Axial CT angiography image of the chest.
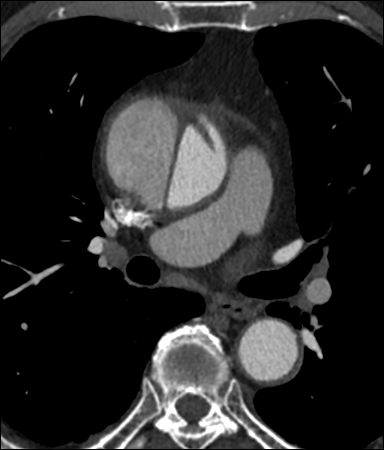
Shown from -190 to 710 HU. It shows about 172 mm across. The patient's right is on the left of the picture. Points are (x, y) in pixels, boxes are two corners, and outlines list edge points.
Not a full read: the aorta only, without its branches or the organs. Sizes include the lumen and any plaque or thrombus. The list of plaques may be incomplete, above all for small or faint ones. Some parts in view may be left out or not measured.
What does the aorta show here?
Ascending aorta (107, 101)-(224, 209): dissection, 56 x 44 mm. True lumen: (198, 172), on the left side, about 440 HU. False lumen: outline (138, 101) (158, 101) (174, 117) (173, 155) (167, 167) (167, 179) (159, 209) (147, 209) (141, 195) (132, 189) (127, 190) (118, 186) (108, 170) (107, 145) (111, 126) (127, 107), on the right side, near 280 HU.
Descending aorta (239, 320)-(296, 380): no aneurysm, dissection or stenosis, about 27 mm across. Lumen: about 410 HU.
Stanford type A dissection, since it involves the ascending aorta.